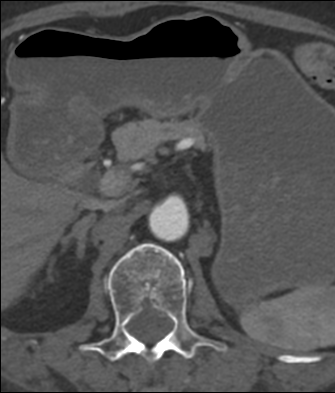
Axial CT angiography image of the abdomen.
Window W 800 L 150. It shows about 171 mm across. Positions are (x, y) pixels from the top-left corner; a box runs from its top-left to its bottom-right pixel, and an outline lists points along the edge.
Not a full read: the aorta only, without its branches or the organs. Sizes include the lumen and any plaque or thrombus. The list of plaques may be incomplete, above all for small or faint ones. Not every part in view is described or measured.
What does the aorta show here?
[{"segment": "abdominal aorta", "location": "(151, 203)-(186, 239)", "finding": "no aneurysm, dissection or stenosis", "size": "measuring 19 by 18 mm"}]